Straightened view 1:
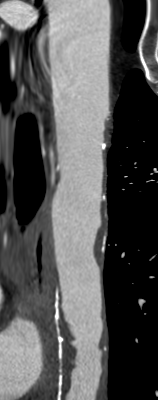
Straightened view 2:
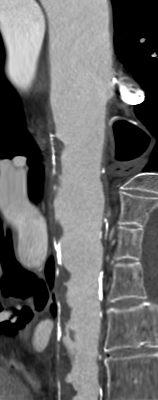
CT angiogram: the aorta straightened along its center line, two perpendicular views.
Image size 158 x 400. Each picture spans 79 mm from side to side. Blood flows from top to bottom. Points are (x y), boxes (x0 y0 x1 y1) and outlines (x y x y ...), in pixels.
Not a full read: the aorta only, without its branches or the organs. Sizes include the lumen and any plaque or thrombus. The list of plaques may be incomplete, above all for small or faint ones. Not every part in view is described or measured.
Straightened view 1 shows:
Aorta from the ascending part to the arch: outline (44 0 108 0 110 13 107 54 108 115 103 124 102 134 105 145 101 156 101 172 106 179 102 175 85 177 61 188 55 194 56 162 59 155 53 85 50 77 51 14 47 11 48 3)
- finding: no aneurysm, dissection or stenosis
- size: up to about 30 mm wide on this picture
- wall calcification: (103 146)
Aorta from the arch to the descending thoracic part: outline (98 176 102 176 104 185 101 187 107 193 104 243 107 245 103 250 99 276 103 326 97 344 104 349 99 356 101 369 97 382 103 399 56 399 59 339 53 286 59 281 59 272 52 221 53 199 70 184)
- finding: non-enhancing thickening of the wall
- size: up to about 27 mm wide on this picture
- patent lumen: outline (98 176 101 177 103 199 99 202 100 224 94 236 92 254 98 267 100 289 102 325 97 348 101 352 101 369 94 399 67 399 78 351 72 343 75 336 61 304 63 298 52 221 53 199 70 184), about 370 HU
- wall thickening: outline (61 317 70 326 74 336 71 343 77 351 76 367 71 373 70 391 66 399 62 399 64 397 61 395 64 339 61 333); outline (102 200 107 207 104 212 106 216 104 219 107 223 103 230 100 249 104 253 103 264 99 268 93 254 93 245 97 229 101 224 100 202); (98 396)
- wall calcification: (60 339); (103 248)
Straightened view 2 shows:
Aorta from the ascending part to the arch: outline (40 0 107 0 111 66 121 83 120 88 117 88 105 103 104 136 100 158 106 179 79 181 74 179 69 182 68 180 60 183 58 181 54 184 50 140 55 124 50 96 50 29 46 7)
- finding: single lumen, without aneurysm or stenosis
- size: greatest width here about 32 mm
- non-calcified wall material: (59 145)
- wall calcification: (53 157); (103 171); (114 80)
Aorta from the arch to the descending thoracic part: outline (74 180 107 180 111 203 110 223 106 224 109 237 101 244 104 277 98 351 102 367 96 376 101 399 57 399 57 296 53 290 57 268 49 226 54 218 54 185)
- finding: non-enhancing wall thickening beside a narrowed lumen
- size: greatest width here about 28 mm
- patent lumen: (79 208)
- wall thickening: (61 288); (64 368)
- wall calcification: (58 251); (59 334); (100 293)
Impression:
Non-enhancing wall thickening of the aortic arch and descending thoracic aorta. Calcified plaque and non-calcified plaque or thrombus.